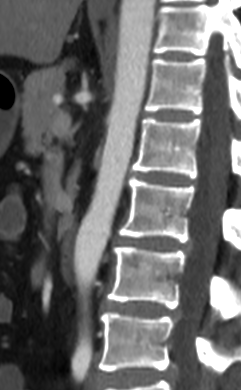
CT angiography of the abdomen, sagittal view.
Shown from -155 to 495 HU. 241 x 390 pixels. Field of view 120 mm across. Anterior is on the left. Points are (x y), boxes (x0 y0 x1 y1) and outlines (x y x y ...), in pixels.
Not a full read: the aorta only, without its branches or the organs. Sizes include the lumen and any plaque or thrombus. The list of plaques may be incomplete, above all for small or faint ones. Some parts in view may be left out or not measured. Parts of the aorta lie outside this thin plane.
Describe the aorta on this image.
Aorta from the descending thoracic part to the abdominal part outline (125 0 154 0 151 6 153 11 148 50 143 68 145 71 143 89 134 118 130 154 126 160 126 169 109 220 109 231 91 281 81 284 76 266 76 245 80 228 92 209 103 166 110 115 115 102 122 8): unremarkable, up to about 14 mm wide on this picture.